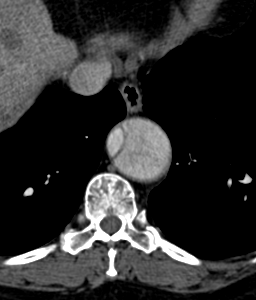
Axial CT angiography image of the chest.
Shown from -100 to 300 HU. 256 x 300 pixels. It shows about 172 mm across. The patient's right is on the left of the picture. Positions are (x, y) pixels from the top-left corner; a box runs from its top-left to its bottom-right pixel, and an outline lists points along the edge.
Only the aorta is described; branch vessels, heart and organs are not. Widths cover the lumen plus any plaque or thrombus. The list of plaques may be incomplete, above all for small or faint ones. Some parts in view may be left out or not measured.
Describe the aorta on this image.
Descending aorta: (107, 119)-(169, 179)
- finding: dissection, with two lumens
- size: diameter about 41 mm
- true lumen: (116, 140), on the right side
- false lumen: (151, 144), about 140 HU